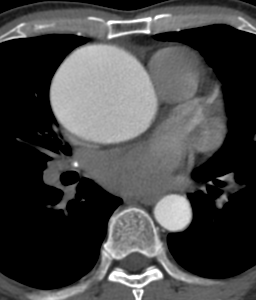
Axial CT angiogram image of the chest.
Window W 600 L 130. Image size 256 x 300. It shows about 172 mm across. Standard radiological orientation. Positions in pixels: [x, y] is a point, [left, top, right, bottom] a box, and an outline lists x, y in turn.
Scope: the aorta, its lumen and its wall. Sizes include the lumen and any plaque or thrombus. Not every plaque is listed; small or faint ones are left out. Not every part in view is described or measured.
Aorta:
Ascending aorta [51, 46, 155, 142]: aneurysmal, diameter about 68 mm.
Descending aorta [154, 194, 191, 230]: no aneurysm, dissection or stenosis, measuring 25 by 25 mm.
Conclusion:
Aneurysm of the ascending aorta.